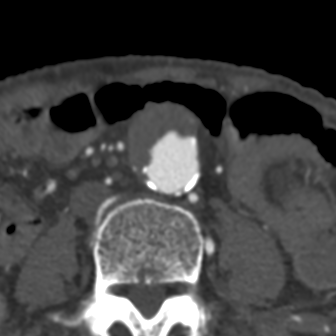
Axial CT angiography image of the abdomen.
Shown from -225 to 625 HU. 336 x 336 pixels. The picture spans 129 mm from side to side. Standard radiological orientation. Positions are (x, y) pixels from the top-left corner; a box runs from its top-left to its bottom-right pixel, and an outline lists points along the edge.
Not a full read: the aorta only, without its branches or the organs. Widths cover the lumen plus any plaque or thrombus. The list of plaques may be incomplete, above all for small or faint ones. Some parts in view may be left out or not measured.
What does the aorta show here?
Abdominal aorta: (133, 106)-(202, 193)
- finding: aneurysmal dilatation
- size: 36 x 27 mm
- patent lumen: outline (168, 132) (187, 137) (196, 159) (183, 179) (175, 178) (169, 182) (171, 187) (166, 193) (155, 189) (157, 177) (149, 165) (152, 159) (150, 150), on the posterior side, about 470 HU
- non-calcified plaque or thrombus: outline (154, 106) (189, 107) (202, 122) (202, 135) (197, 139) (191, 131) (168, 131) (149, 150) (149, 159) (135, 159) (133, 125) (144, 111), on the anterior side
- calcified plaque: (151, 185), on the right posterior side; (191, 184), on the left posterior side